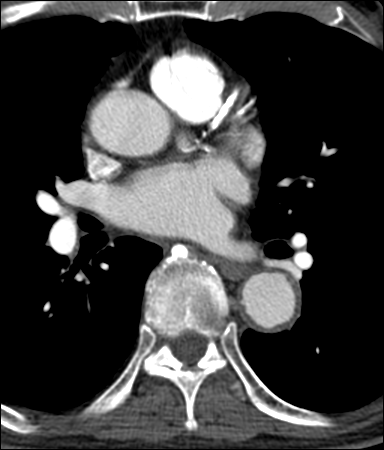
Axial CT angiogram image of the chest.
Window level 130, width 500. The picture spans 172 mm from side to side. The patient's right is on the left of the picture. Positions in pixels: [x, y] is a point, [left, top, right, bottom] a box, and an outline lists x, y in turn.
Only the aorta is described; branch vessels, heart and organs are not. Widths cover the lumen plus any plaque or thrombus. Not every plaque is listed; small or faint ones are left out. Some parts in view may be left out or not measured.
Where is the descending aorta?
[243, 273, 293, 326].
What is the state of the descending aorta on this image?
Single lumen, without aneurysm or stenosis.
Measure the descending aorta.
About 24 mm across.
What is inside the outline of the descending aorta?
Patent lumen: near 250 HU.